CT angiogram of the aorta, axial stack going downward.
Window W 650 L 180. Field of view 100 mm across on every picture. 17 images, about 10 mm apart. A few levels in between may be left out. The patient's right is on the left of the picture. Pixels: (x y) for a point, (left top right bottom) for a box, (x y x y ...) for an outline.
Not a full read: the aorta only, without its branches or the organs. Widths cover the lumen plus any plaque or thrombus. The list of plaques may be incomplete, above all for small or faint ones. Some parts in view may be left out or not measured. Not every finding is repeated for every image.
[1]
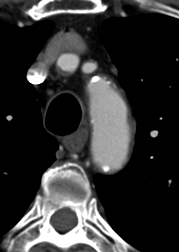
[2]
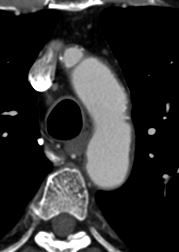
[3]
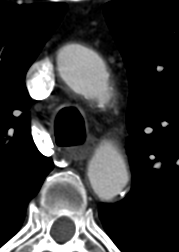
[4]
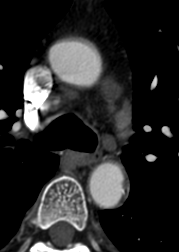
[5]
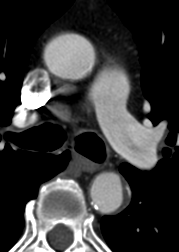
Image 5. Ascending aorta outline (66 34 77 34 87 40 93 50 93 69 78 78 66 78 53 73 45 61 46 47 57 37): single lumen, without aneurysm or stenosis, diameter about 27 mm. Descending aorta outline (105 173 115 174 129 186 128 202 119 211 103 212 96 209 90 202 90 191 94 181): not aneurysmal, dissected or narrowed, measuring 23 by 22 mm. Patent lumen: (107 192). Non-calcified plaque or thrombus: (125 199), along the left wall. Calcified plaque: (96 207), along the right posterior wall.
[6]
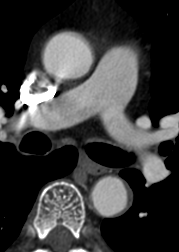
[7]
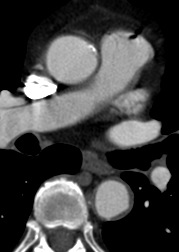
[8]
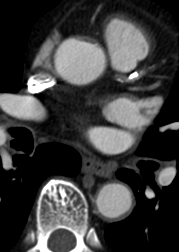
Image 6. Ascending aorta outline (62 33 74 33 87 45 91 53 91 63 87 71 78 77 57 78 45 68 44 52 47 44 53 37): not aneurysmal, dissected or narrowed, diameter about 26 mm. Descending aorta outline (104 178 118 179 125 191 124 207 112 214 101 214 94 206 93 190): no aneurysm, dissection or stenosis, 21 x 18 mm.
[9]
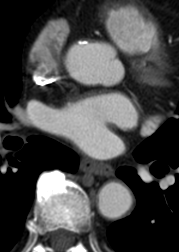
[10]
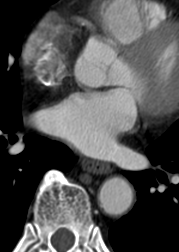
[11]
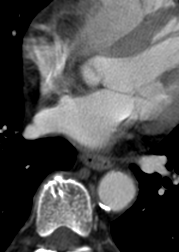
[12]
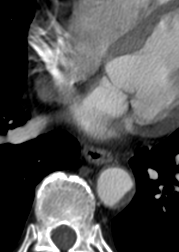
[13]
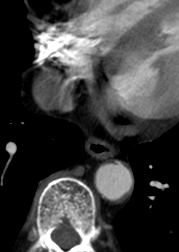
Image 10. Descending aorta outline (113 178 122 180 130 189 130 202 120 212 107 212 100 203 102 187): no aneurysm, dissection or stenosis, 20 x 17 mm.
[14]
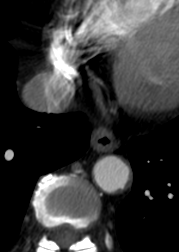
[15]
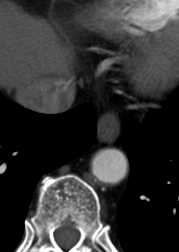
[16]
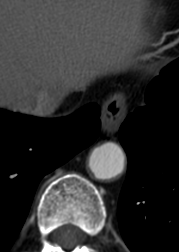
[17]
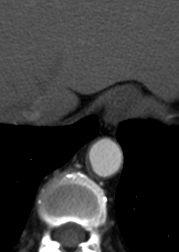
Image 15. Descending aorta outline (103 151 117 151 124 158 124 174 117 181 103 181 93 172 93 162): no aneurysm, dissection or stenosis, about 18 mm across.
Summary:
No aneurysm, dissection or stenosis on these images. Atherosclerosis, with calcified and non-calcified wall material.